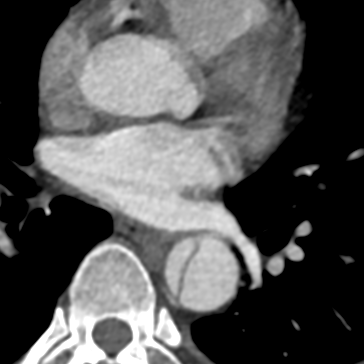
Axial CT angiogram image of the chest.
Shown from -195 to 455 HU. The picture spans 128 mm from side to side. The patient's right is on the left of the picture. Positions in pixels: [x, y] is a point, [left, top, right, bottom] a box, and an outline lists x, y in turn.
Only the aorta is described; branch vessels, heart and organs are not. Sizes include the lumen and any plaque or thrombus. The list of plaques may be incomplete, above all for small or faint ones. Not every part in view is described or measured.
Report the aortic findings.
Proximal ascending aorta outline [119, 36, 164, 40, 178, 50, 183, 69, 197, 94, 197, 103, 187, 115, 175, 115, 167, 109, 149, 115, 122, 115, 98, 108, 86, 100, 80, 90, 80, 75, 86, 57]: not aneurysmal, dissected or narrowed, about 28 mm wide, cut at a slant.
Descending aorta outline [205, 234, 216, 234, 233, 255, 237, 279, 233, 293, 225, 301, 211, 309, 193, 309, 187, 307, 171, 289, 165, 269, 171, 251, 183, 239, 200, 238]: dissected, with a true and a false lumen, diameter about 26 mm. True lumen: [175, 264], along the right wall, near 290 HU. False lumen: outline [205, 234, 216, 234, 233, 255, 237, 279, 233, 293, 225, 301, 211, 309, 193, 309, 181, 301, 184, 274, 200, 249, 198, 239], about 290 HU.
The ascending aorta is spared here and on the rest of the scan: Stanford type B.